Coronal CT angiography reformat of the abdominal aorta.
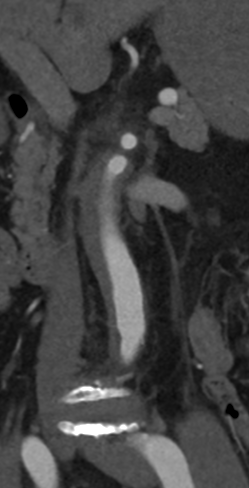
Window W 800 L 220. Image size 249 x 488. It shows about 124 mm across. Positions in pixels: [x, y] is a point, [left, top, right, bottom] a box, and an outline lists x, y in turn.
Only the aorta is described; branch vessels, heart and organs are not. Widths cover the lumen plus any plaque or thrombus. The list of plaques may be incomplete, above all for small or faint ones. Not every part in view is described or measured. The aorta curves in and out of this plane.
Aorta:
Abdominal aorta [78, 152, 133, 206]: non-enhancing wall thickening beside a narrowed lumen, only partly in this plane. Lumen: outline [115, 156, 122, 156, 126, 163, 121, 172, 109, 178, 108, 164], about 300 HU. Wall thickening: [100, 190], near 80 HU.
Abdominal aorta outline [102, 213, 118, 213, 117, 229, 127, 238, 122, 241, 137, 264, 134, 268, 146, 296, 142, 304, 149, 315, 141, 347, 123, 366, 115, 363, 120, 357, 112, 354, 111, 315, 79, 224, 82, 214]: not aneurysmal, dissected or narrowed, up to about 20 mm wide on this picture. Lumen: [127, 297]. Non-calcified plaque or thrombus: outline [102, 213, 117, 214, 117, 229, 124, 237, 120, 239, 112, 224, 104, 226, 103, 253, 121, 336, 119, 355, 113, 353, 111, 315, 90, 254, 82, 242, 84, 229, 80, 217]; [120, 363].
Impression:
Non-enhancing wall thickening of the abdominal aorta. Non-calcified plaque or thrombus.